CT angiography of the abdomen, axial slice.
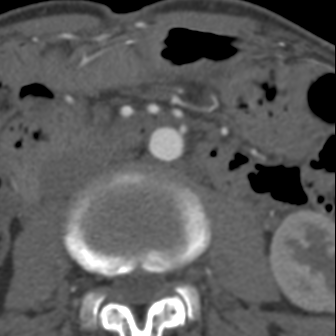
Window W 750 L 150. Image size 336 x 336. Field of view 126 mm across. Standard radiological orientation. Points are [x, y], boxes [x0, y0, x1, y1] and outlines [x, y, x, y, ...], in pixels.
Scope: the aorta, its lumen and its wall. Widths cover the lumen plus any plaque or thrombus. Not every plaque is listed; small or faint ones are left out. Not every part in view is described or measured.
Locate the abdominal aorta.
[150, 128, 181, 159].
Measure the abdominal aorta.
12 x 12 mm.
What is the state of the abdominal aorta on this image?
Single lumen, without aneurysm or stenosis.
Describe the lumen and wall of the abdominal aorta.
Contrast-filled lumen: near 310 HU.